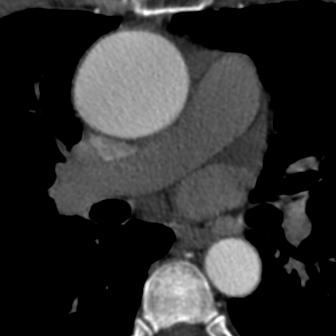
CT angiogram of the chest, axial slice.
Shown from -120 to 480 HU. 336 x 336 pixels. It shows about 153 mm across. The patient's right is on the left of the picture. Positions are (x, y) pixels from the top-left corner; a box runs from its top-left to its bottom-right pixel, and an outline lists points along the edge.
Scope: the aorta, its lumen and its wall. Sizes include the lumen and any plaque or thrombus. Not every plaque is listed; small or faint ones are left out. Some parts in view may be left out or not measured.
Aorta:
Ascending aorta (74, 31)-(188, 138): aneurysm, about 51 mm across.
Descending aorta (205, 238)-(260, 296): single lumen, without aneurysm or stenosis, measuring 28 by 25 mm.
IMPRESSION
Aneurysm of the ascending aorta.